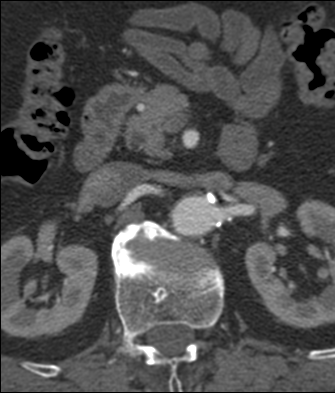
Transverse CT angiogram image through the abdomen.
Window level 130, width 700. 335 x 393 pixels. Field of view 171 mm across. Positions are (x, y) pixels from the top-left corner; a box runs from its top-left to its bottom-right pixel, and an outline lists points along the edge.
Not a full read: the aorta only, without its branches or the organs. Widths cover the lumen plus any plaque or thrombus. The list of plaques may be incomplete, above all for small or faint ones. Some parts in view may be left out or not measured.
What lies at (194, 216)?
Contrast-filled lumen of the abdominal aorta.
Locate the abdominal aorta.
(173, 194)-(218, 233).
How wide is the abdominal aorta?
About 20 mm wide, cut at a slant.
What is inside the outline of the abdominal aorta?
Contrast-filled lumen: near 240 HU. Calcified plaque: (211, 199), on the left anterior side.
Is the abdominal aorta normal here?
No aneurysm, dissection or stenosis.